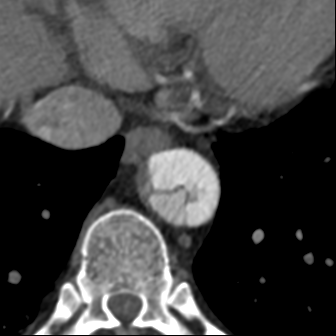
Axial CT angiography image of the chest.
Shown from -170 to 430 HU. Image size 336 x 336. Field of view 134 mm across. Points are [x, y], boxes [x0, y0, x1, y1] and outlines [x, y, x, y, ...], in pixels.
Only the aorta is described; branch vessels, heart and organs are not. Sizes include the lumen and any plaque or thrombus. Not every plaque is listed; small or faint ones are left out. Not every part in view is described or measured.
FINDINGS
Descending thoracic aorta [139, 149, 217, 224]: dissection, with two lumens, 34 x 28 mm. True lumen: outline [179, 190, 186, 191, 184, 204, 187, 222, 168, 221, 149, 202, 151, 195, 171, 195], on the right posterior side. False lumen: outline [172, 149, 192, 151, 216, 175, 216, 206, 210, 216, 198, 224, 187, 223, 186, 204, 196, 198, 191, 197, 182, 184, 173, 189, 154, 186, 154, 169, 149, 165, 149, 158, 154, 153], along the left anterior wall, near 300 HU. Non-calcified wall material: [145, 184], on the right side.
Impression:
Dissection of the descending thoracic aorta.